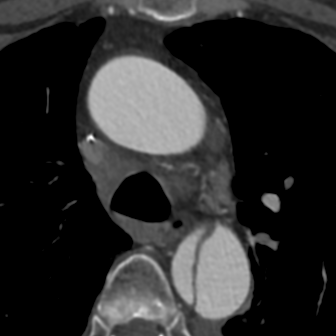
CT angiogram of the chest, axial slice.
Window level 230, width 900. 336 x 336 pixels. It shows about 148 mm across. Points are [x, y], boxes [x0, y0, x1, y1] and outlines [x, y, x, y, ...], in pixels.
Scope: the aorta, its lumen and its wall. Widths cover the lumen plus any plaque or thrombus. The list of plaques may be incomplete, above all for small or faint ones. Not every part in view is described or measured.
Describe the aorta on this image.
Ascending aorta: [88, 56, 205, 157]
- finding: mildly dilated
- size: about 40 mm wide, cut at a slant
Descending thoracic aorta: [171, 226, 250, 318]
- finding: dissection
- size: 41 x 34 mm
- true lumen: outline [197, 229, 203, 229, 203, 232, 195, 247, 195, 261, 192, 266, 192, 286, 195, 287, 195, 292, 193, 301, 188, 304, 174, 285, 171, 263, 179, 244], on the right side, near 360 HU
- false lumen: outline [216, 226, 224, 226, 239, 241, 248, 264, 250, 284, 245, 298, 233, 313, 222, 318, 205, 318, 195, 308, 197, 278, 202, 258, 202, 243], along the left wall, near 370 HU
The ascending aorta is spared here and on the rest of the scan: Stanford type B.